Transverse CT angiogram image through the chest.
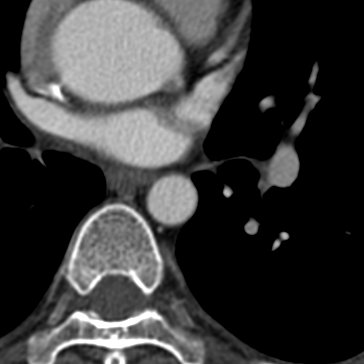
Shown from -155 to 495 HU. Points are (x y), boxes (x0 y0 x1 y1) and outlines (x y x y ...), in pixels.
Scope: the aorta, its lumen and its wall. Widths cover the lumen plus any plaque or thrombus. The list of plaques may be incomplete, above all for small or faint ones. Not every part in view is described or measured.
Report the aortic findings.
Descending thoracic aorta: (148 175 195 222)
- finding: single lumen, without aneurysm or stenosis